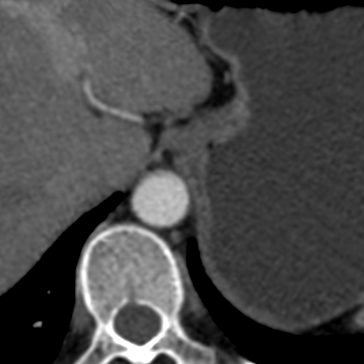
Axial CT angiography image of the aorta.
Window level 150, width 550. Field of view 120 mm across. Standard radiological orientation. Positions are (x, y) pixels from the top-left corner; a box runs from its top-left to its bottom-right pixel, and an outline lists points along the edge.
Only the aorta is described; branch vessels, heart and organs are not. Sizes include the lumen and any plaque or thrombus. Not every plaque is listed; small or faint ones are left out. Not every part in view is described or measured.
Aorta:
Aorta (133, 174)-(187, 224): normal, diameter about 18 mm.
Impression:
Normal aorta here.